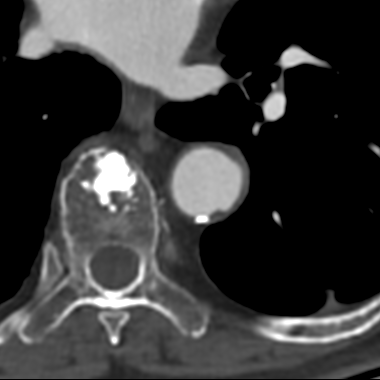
Transverse CT angiogram image through the chest.
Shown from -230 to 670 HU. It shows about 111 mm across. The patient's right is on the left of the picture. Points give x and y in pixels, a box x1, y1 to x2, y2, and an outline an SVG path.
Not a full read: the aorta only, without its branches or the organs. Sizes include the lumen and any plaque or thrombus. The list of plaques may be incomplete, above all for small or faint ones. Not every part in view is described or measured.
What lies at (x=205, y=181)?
Patent lumen of the descending aorta.
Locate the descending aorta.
x1=173 y1=148 x2=246 y2=223.
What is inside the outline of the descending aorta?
Patent lumen: outline M195 150H213L237 167L239 188L227 207L190 213L178 204L173 179L180 162Z. Non-calcified wall material: (x=217, y=213), on the posterior side; outline M219 148L229 150L246 169V195L239 203L235 202L240 188L238 164L220 154Z, along the left wall. Calcified plaque: (x=201, y=219), along the posterior wall.
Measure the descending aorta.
22 x 21 mm.
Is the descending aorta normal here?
Single lumen, without aneurysm or stenosis.